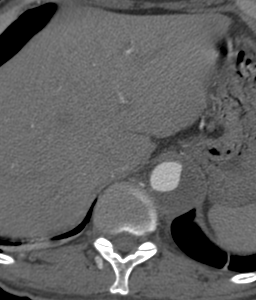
Axial CT angiogram image of the aorta.
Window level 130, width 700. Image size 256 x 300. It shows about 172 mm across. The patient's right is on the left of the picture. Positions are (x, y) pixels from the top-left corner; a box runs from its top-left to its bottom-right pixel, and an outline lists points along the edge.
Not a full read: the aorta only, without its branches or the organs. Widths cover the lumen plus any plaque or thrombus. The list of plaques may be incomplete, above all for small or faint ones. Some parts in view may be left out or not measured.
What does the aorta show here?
Aorta: (151, 161)-(201, 211)
- finding: dissected segment
- size: measuring 35 by 34 mm
- true lumen: (167, 173), along the right anterior wall, about 260 HU
- non-calcified plaque or thrombus: (185, 193), on the left posterior side, about 20 HU